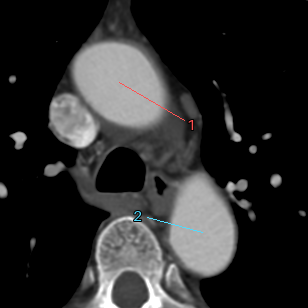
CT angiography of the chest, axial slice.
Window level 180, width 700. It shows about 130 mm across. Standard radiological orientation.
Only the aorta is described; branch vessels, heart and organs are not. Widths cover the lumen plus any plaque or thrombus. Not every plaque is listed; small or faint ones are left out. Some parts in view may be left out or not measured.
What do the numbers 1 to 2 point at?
1. Contrast-filled lumen of the ascending aorta.
2. Contrast-filled lumen of the descending thoracic aorta.
No aneurysm, dissection or stenosis here.